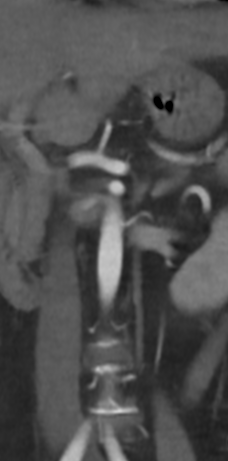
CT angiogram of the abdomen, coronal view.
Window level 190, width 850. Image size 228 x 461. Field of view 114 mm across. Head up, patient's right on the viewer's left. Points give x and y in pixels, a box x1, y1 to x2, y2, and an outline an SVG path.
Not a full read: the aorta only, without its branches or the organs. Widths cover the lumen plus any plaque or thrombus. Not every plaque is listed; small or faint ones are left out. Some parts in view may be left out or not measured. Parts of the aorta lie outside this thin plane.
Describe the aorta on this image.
Abdominal aorta: x1=98 y1=214 x2=122 y2=296
- finding: unremarkable
- size: up to about 12 mm wide on this picture